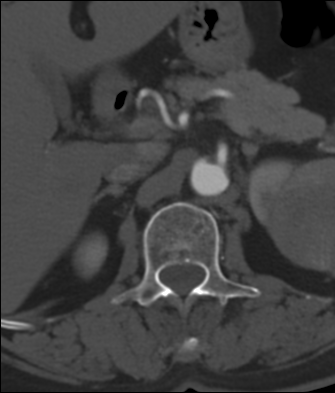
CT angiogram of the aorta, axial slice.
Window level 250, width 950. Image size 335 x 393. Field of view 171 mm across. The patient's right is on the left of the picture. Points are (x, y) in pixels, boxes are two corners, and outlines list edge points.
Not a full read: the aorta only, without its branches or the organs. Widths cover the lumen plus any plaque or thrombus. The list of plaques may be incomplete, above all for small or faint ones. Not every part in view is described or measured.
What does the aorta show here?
[{"segment": "aorta", "location": "(191, 160)-(227, 194)", "finding": "single lumen, without aneurysm or stenosis", "size": "20 x 18 mm"}]